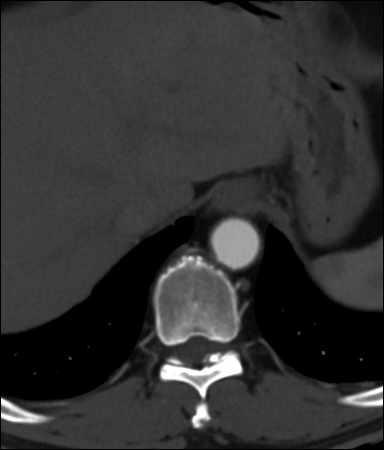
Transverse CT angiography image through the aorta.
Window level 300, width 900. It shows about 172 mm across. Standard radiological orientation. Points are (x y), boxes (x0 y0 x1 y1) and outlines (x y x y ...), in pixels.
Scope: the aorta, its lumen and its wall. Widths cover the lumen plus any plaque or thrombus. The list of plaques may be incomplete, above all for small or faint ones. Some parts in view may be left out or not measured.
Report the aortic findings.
Aorta (212 219 258 267): not aneurysmal, dissected or narrowed, measuring 22 by 21 mm. Patent lumen: near 420 HU.